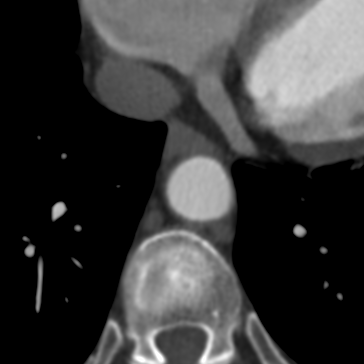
CT angiogram of the chest, axial slice.
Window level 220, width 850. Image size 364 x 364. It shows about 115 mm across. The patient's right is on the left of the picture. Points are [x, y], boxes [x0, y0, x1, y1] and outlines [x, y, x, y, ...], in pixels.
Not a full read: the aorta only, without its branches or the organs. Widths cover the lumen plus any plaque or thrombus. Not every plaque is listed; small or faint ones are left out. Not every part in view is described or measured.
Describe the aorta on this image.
Descending aorta [166, 157, 231, 220]: not aneurysmal, dissected or narrowed, diameter about 21 mm. Lumen: about 390 HU.